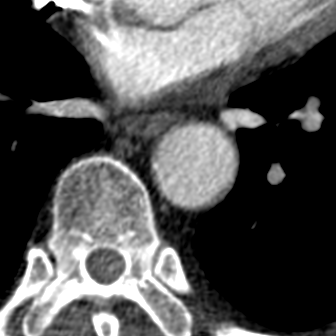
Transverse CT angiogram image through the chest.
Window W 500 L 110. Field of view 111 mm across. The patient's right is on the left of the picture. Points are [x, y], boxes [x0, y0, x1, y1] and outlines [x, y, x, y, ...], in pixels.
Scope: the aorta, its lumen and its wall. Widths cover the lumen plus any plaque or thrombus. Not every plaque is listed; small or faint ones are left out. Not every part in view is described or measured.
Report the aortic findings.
Descending thoracic aorta outline [189, 125, 218, 129, 234, 153, 232, 178, 201, 205, 173, 203, 162, 192, 156, 174, 160, 143, 176, 129]: single lumen, without aneurysm or stenosis, 28 x 25 mm.